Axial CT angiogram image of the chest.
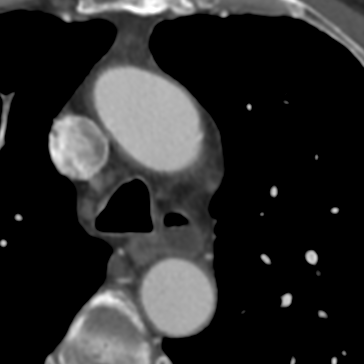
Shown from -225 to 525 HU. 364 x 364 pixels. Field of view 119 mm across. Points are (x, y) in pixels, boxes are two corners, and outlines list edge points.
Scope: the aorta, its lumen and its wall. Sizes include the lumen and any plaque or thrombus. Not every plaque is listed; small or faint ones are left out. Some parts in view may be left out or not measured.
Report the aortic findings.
Ascending aorta: (95, 68)-(199, 169)
- finding: not aneurysmal, dissected or narrowed
- size: about 26 mm wide, cut at a slant
- contrast-filled lumen: about 300 HU
Descending aorta: (143, 260)-(211, 333)
- finding: no aneurysm, dissection or stenosis
- size: diameter about 23 mm